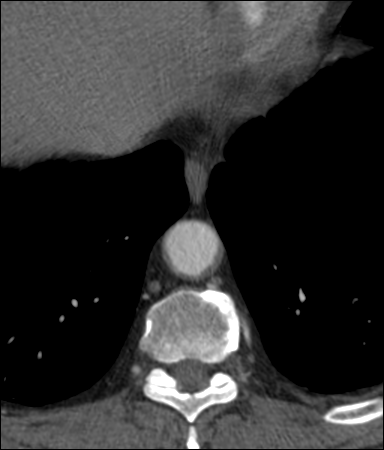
Transverse CT angiogram image through the chest.
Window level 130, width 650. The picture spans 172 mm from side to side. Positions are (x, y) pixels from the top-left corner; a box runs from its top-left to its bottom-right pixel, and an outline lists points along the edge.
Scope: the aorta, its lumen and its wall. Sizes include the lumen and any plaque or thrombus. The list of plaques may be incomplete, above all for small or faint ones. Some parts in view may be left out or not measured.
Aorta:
Descending aorta (164, 222)-(219, 279): not aneurysmal, dissected or narrowed, measuring 27 by 25 mm. Lumen: outline (185, 222) (203, 224) (201, 231) (205, 233) (210, 229) (216, 237) (216, 251) (212, 261) (196, 274) (178, 270) (168, 252) (168, 236) (178, 224). Non-calcified plaque or thrombus: (168, 262), on the right posterior side; (209, 270), along the left posterior wall.
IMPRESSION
No aneurysm, dissection or stenosis here. Atherosclerosis, with non-calcified plaque or thrombus.